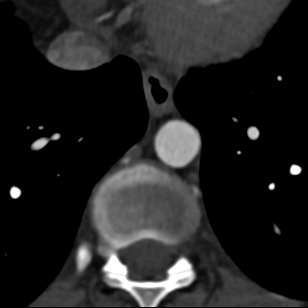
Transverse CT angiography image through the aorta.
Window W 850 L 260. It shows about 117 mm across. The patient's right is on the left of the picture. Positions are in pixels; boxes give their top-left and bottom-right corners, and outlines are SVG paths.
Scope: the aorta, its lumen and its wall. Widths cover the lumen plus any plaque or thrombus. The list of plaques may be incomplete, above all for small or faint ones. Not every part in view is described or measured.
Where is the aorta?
x1=155 y1=121 x2=199 y2=166.
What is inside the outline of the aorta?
Contrast-filled lumen: about 390 HU.
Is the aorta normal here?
Unremarkable.
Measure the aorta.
Measuring 17 by 17 mm.